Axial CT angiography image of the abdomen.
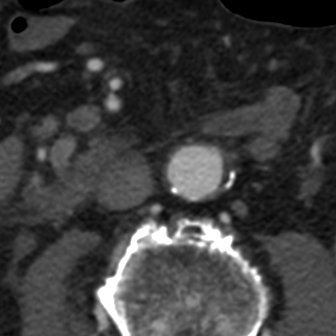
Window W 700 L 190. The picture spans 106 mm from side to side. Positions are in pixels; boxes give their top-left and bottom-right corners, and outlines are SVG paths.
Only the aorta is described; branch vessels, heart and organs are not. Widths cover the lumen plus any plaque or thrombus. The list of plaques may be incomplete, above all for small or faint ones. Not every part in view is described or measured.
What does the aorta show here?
Abdominal aorta outline M200 142L219 144L232 157L235 176L219 196L185 201L165 185L163 166L179 146Z: not aneurysmal, dissected or narrowed, 23 x 19 mm. Lumen: outline M183 146H208L221 159L217 188L211 194L181 192L167 178V164Z. Non-calcified plaque or thrombus: outline M210 142L219 144L235 164L234 169L228 170L224 192L219 196L214 192L223 160L209 146Z, along the left wall. Wall calcification: (x=174, y=190), on the right posterior side; (x=232, y=175), along the left wall.